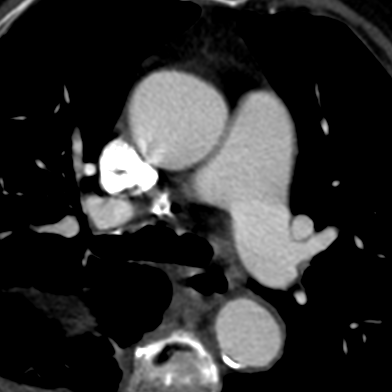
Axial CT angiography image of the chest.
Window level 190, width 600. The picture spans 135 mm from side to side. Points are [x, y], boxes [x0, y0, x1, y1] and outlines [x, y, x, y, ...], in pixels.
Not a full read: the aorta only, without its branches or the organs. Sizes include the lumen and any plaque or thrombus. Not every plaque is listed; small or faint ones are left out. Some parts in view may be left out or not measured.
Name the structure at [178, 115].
Patent lumen of the ascending aorta.
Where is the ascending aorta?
[129, 71, 227, 169].
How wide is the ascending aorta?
About 34 mm across.
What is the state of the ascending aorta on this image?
Not aneurysmal, dissected or narrowed.
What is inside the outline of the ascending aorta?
Patent lumen: near 310 HU.
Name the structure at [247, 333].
Patent lumen of the descending thoracic aorta.
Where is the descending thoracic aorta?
[216, 298, 285, 369].
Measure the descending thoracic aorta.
Diameter about 25 mm.
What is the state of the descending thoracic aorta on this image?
Not aneurysmal, dissected or narrowed.
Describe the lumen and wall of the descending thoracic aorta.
Patent lumen: near 290 HU. Calcified plaque: [228, 361], on the right posterior side.